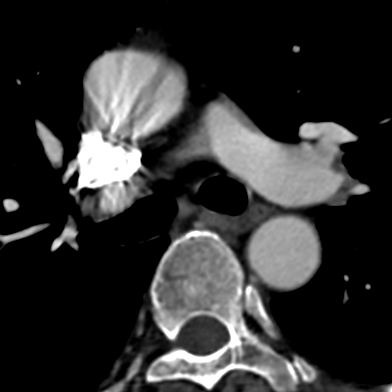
Axial CT angiography image of the chest.
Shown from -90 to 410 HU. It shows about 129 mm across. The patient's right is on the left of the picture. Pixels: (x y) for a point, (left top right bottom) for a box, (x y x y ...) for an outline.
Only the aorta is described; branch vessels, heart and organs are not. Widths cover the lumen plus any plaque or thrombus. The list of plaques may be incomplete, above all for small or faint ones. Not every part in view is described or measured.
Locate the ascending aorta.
(89 52 179 135).
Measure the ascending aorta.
About 29 mm across.
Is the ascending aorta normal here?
Not aneurysmal, dissected or narrowed.
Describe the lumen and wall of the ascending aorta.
Lumen: near 260 HU.
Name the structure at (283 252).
Lumen of the descending thoracic aorta.
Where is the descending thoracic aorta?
(250 217 316 285).
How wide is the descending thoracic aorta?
23 x 22 mm.
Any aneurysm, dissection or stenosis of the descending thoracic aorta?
No aneurysm, dissection or stenosis.
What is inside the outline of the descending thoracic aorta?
Lumen: about 220 HU.